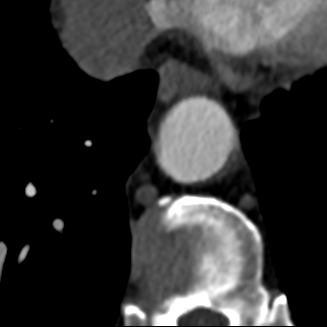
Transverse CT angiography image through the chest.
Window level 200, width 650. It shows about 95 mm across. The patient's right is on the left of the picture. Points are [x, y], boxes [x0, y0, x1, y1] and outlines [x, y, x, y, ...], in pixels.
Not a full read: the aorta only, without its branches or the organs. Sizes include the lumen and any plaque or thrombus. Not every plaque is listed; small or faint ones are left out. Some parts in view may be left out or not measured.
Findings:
Descending aorta outline [187, 100, 217, 104, 232, 128, 223, 162, 206, 177, 197, 179, 178, 179, 161, 164, 161, 131, 173, 109]: not aneurysmal, dissected or narrowed, 25 x 20 mm.
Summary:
No aneurysm, dissection or stenosis here.